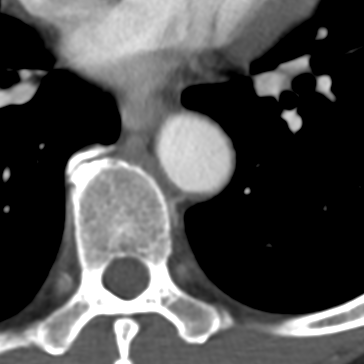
Transverse CT angiogram image through the chest.
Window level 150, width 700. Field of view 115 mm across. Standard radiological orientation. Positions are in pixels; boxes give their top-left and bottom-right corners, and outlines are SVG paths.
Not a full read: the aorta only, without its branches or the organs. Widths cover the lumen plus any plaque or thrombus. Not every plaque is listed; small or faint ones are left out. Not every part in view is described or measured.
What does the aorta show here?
Descending thoracic aorta x1=160 y1=117 x2=227 y2=190: single lumen, without aneurysm or stenosis, measuring 25 by 20 mm.